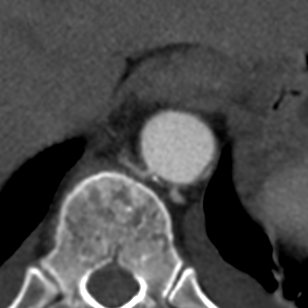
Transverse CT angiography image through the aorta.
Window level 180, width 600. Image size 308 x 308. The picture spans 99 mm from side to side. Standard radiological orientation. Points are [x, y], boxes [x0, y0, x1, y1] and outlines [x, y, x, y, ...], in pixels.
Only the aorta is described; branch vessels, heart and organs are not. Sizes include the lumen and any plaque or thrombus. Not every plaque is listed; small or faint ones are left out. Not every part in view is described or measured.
Aorta:
Aorta [144, 113, 211, 182]: not aneurysmal, dissected or narrowed, diameter about 22 mm.
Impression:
No aneurysm, dissection or stenosis here.